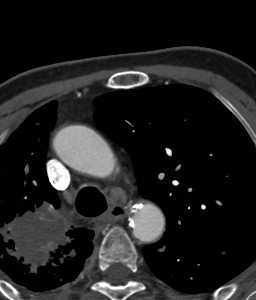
CT angiography of the chest, axial slice.
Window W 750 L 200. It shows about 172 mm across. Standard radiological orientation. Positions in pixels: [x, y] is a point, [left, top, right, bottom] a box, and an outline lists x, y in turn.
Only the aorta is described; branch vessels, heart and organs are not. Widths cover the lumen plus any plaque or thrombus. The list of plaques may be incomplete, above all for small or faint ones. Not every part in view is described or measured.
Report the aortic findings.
Ascending aorta [53, 126, 114, 176]: no aneurysm, dissection or stenosis, short axis about 28 mm (oblique cut).
Descending aorta [129, 201, 163, 241]: not aneurysmal, dissected or narrowed, about 23 mm wide, cut at a slant. Wall calcification: [131, 224], along the right wall; [140, 206], along the right anterior wall.